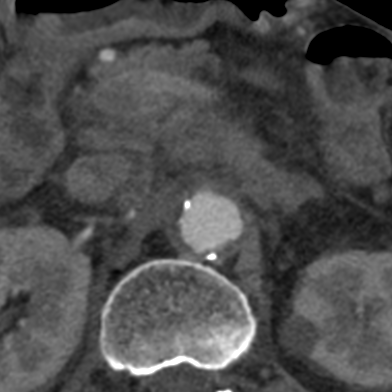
Transverse CT angiogram image through the abdomen.
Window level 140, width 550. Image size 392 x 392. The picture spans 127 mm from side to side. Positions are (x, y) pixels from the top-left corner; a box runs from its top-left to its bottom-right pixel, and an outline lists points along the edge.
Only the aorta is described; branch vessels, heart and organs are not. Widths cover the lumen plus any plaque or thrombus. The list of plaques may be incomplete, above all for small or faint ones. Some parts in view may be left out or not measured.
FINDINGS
Abdominal aorta (171, 185)-(246, 260): not aneurysmal, dissected or narrowed, 24 x 24 mm. Contrast-filled lumen: outline (198, 193) (223, 197) (236, 208) (240, 231) (235, 238) (227, 238) (203, 250) (197, 250) (185, 239) (179, 219). Non-calcified wall material: outline (174, 226) (180, 226) (184, 239) (196, 251) (204, 252) (202, 258) (187, 254) (177, 244), on the right posterior side; outline (204, 185) (229, 191) (240, 206) (235, 207) (223, 196) (203, 192), along the left anterior wall; outline (236, 238) (240, 244) (230, 254) (221, 256) (214, 251) (227, 239), on the left posterior side. Calcified plaque: (187, 204), along the right anterior wall; (212, 256), along the posterior wall.
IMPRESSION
No aneurysm, dissection or stenosis here. Atherosclerosis, with calcified plaque and non-calcified plaque or thrombus.